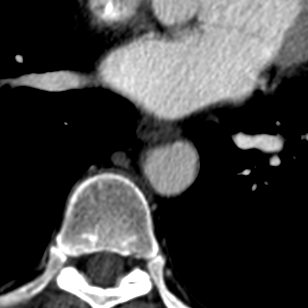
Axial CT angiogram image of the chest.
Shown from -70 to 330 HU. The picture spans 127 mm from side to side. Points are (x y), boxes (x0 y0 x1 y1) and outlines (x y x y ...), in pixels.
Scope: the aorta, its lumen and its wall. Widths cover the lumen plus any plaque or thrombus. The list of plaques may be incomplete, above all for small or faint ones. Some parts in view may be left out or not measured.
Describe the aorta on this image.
Descending aorta: outline (160 129 180 129 198 144 195 177 178 193 159 192 137 164 140 143)
- finding: not aneurysmal, dissected or narrowed
- size: diameter about 26 mm
- contrast-filled lumen: outline (176 141 188 142 195 149 195 177 178 193 161 193 145 174 147 152 166 144 171 146), along the posterior wall
- non-calcified plaque or thrombus: outline (160 129 180 129 196 141 198 148 193 148 188 141 178 140 171 145 166 143 155 146 146 152 146 160 140 169 137 164 137 149 147 136), on the anterior side, near 0 HU